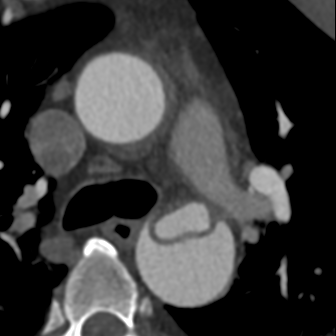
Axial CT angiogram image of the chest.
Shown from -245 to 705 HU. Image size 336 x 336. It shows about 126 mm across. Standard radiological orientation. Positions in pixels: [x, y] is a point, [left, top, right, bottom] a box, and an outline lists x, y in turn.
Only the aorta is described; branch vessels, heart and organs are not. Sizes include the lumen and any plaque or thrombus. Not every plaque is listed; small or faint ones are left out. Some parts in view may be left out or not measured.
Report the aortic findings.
Ascending aorta: [76, 54, 164, 142]
- finding: single lumen, without aneurysm or stenosis
- size: diameter about 34 mm
Descending thoracic aorta: [137, 204, 234, 304]
- finding: dissection
- size: about 37 mm across
- true lumen: outline [188, 204, 201, 204, 205, 208, 209, 227, 200, 231, 183, 231, 171, 238, 159, 237, 156, 224], along the anterior wall, about 350 HU
- false lumen: [189, 272], near 350 HU
The ascending aorta is spared here and on the rest of the scan: Stanford type B.